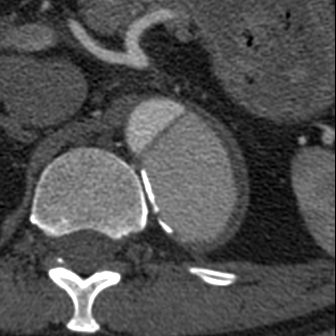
Transverse CT angiogram image through the aorta.
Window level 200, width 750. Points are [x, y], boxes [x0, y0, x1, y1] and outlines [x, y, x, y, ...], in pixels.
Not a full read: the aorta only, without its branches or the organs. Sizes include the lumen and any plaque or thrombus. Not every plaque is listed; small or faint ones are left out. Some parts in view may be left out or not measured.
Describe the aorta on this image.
Aorta [125, 98, 238, 241]: dissection. True lumen: [141, 124]. False lumen: outline [190, 112, 216, 135, 224, 147, 236, 191, 236, 200, 224, 228, 207, 241, 186, 241, 173, 230, 173, 226, 165, 219, 169, 212, 161, 211, 155, 202, 151, 178, 141, 166, 143, 156, 153, 155, 147, 149], near 180 HU. Wall calcification: [148, 188]; [156, 208]; [168, 229].